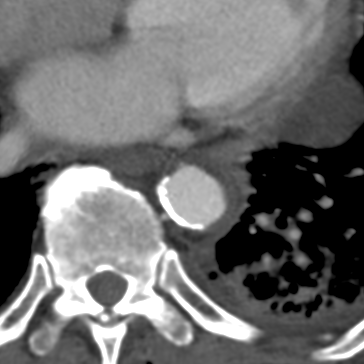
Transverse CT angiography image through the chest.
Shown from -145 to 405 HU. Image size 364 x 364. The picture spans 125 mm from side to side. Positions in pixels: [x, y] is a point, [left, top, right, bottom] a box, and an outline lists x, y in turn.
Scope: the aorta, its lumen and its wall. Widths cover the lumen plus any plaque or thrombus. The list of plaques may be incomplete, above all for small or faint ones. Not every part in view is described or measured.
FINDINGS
Descending thoracic aorta [157, 156, 238, 236]: non-enhancing thickening of the wall, measuring 28 by 27 mm. Patent lumen: outline [183, 166, 199, 170, 216, 184, 222, 199, 222, 212, 216, 218, 192, 222, 176, 211, 170, 199, 170, 183, 174, 171], 45% of the cross-section. Wall thickening: [222, 178], on the left side. Calcified plaque: [166, 205], along the right posterior wall.
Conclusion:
Non-enhancing wall thickening of the descending thoracic aorta. Calcified plaque.